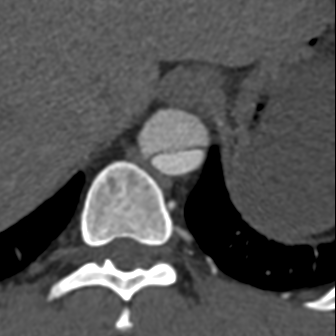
CT angiogram of the chest, axial slice.
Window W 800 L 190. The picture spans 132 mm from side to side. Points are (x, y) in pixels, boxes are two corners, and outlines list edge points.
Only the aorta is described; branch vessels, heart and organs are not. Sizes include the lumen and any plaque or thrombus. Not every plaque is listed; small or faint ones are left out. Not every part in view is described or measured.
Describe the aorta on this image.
Descending aorta outline (161, 110) (177, 110) (191, 115) (203, 127) (205, 143) (202, 158) (193, 169) (178, 174) (162, 173) (141, 150) (141, 133): dissection, with two lumens, measuring 26 by 24 mm. True lumen: (176, 162), on the posterior side, near 330 HU. False lumen: outline (161, 110) (191, 115) (203, 127) (205, 143) (186, 145) (182, 149) (155, 150) (146, 155) (141, 150) (141, 133), along the anterior wall, near 250 HU.